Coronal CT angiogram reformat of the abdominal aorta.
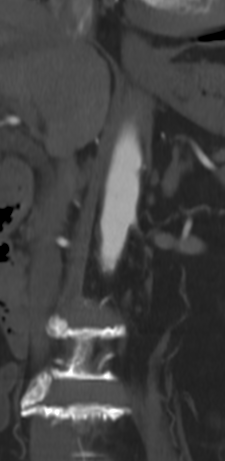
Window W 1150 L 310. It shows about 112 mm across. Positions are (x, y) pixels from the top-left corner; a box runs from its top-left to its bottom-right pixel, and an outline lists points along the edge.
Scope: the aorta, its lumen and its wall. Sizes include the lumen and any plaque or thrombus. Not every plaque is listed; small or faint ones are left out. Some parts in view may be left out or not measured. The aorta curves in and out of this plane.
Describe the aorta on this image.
Abdominal aorta outline (124, 130) (134, 130) (138, 143) (140, 154) (138, 195) (135, 204) (135, 218) (128, 227) (122, 248) (112, 268) (107, 268) (102, 257) (102, 242) (97, 238) (96, 227) (101, 223) (103, 215) (105, 185) (113, 153): single lumen, without aneurysm or stenosis, up to about 16 mm wide on this picture. Non-calcified wall material: (99, 232), about 50 HU.